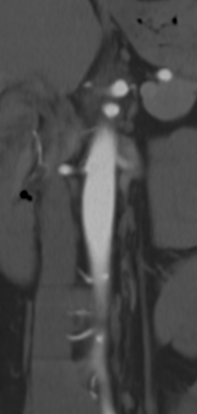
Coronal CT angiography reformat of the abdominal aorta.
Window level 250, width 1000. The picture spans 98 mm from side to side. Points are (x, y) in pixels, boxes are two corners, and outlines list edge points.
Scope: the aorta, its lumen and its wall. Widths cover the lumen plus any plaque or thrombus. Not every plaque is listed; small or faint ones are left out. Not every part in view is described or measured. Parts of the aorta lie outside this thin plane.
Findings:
Abdominal aorta (83, 129)-(116, 283): no aneurysm, dissection or stenosis, up to about 16 mm wide on this picture.
IMPRESSION
No aneurysm, dissection or stenosis here.